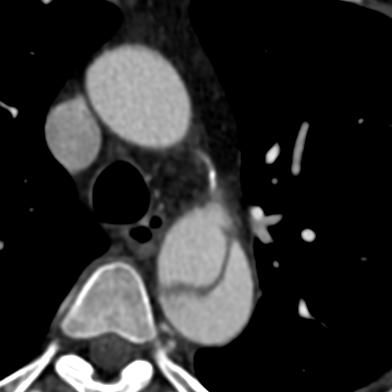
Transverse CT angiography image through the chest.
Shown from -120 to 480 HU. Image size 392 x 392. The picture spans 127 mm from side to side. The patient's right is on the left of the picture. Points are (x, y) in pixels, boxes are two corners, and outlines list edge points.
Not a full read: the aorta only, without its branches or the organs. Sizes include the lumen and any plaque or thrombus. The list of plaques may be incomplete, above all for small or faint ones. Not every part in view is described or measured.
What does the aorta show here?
[{"segment": "ascending aorta", "location": "outline (119, 49) (146, 49) (158, 55) (177, 74) (187, 97) (187, 124) (183, 135) (173, 143) (143, 145) (127, 139) (95, 109) (87, 87) (89, 68) (106, 53)", "finding": "no aneurysm, dissection or stenosis", "size": "about 28 mm wide, cut at a slant"},
{"segment": "descending thoracic aorta", "location": "outline (207, 206) (218, 206) (227, 217) (227, 232) (243, 252) (251, 280) (247, 318) (233, 335) (222, 341) (199, 341) (182, 333) (162, 304) (164, 287) (159, 280) (159, 255) (166, 235) (185, 216)", "finding": "dissection", "size": "short axis about 29 mm (oblique cut)", "true lumen": "outline (207, 206) (218, 206) (227, 217) (227, 225) (220, 228) (225, 236) (225, 256) (218, 275) (205, 286) (196, 286) (193, 277) (191, 284) (185, 284) (171, 281) (168, 275) (167, 281) (162, 283) (159, 255) (166, 235) (196, 209) (202, 211) (204, 218), on the anterior side, near 290 HU", "false lumen": "outline (233, 243) (243, 252) (251, 280) (247, 318) (233, 335) (222, 341) (193, 339) (174, 325) (174, 316) (163, 301) (173, 296) (179, 305) (182, 295) (195, 299) (206, 297) (224, 278), along the left posterior wall, about 280 HU"}]
The ascending aorta is spared here and on the rest of the scan: Stanford type B.